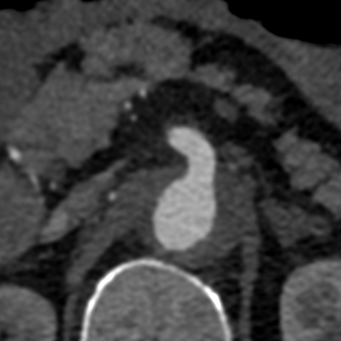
CT angiography of the aorta, axial slice.
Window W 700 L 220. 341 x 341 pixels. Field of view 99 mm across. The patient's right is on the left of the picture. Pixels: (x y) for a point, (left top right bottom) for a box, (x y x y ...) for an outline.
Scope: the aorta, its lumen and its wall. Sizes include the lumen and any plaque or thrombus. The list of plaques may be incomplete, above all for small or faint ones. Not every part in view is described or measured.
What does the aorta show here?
[{"segment": "aorta", "location": "(135 146 242 260)", "finding": "non-enhancing wall thickening beside the lumen", "size": "about 32 mm across", "lumen": "outline (180 146 207 146 214 153 214 216 205 237 186 249 166 249 155 236 153 216 162 193 188 172 188 156 179 150), taking 45% of the vessel's area", "wall thickening": "outline (181 156 189 163 187 172 157 199 152 216 155 237 150 240 135 219 137 188 158 162), on the right anterior side; outline (217 166 237 183 242 195 237 237 216 258 186 260 173 256 172 250 186 250 205 238 213 225 213 174), on the left posterior side"}]